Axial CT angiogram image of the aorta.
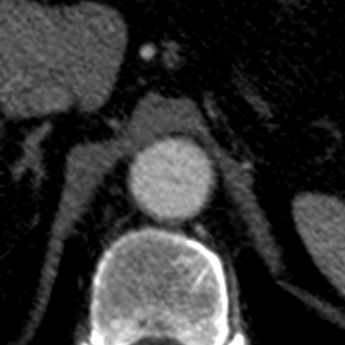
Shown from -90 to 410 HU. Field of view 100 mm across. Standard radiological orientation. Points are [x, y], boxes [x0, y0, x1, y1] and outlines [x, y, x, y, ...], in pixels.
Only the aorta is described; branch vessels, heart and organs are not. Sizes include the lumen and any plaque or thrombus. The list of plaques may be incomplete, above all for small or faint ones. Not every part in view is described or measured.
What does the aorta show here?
[{"segment": "aorta", "location": "outline [158, 141, 187, 141, 209, 161, 204, 200, 194, 212, 180, 219, 151, 212, 132, 189, 132, 167, 138, 156]", "finding": "no aneurysm, dissection or stenosis", "size": "diameter about 23 mm"}]